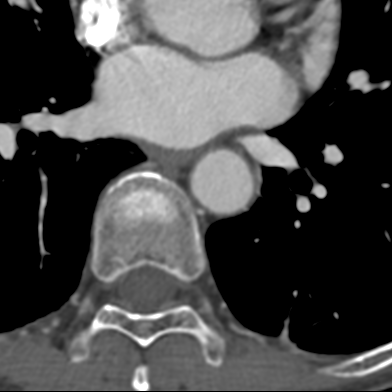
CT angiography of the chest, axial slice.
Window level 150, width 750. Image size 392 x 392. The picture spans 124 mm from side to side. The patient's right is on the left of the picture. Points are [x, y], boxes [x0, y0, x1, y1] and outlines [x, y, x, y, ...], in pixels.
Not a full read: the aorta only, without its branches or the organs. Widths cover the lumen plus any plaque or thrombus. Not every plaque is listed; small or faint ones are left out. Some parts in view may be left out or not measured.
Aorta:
Descending aorta [191, 147, 255, 214]: not aneurysmal, dissected or narrowed, about 21 mm across.
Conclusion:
No aneurysm, dissection or stenosis here.